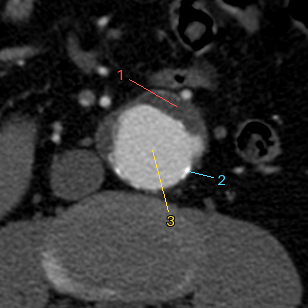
Axial CT angiography image of the abdomen.
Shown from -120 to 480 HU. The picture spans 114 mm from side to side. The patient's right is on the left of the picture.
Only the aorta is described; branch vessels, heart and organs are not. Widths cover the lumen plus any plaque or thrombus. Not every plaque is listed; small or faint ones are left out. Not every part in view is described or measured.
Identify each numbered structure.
1. Non-calcified plaque or thrombus in the abdominal aorta.
2. Wall calcification in the abdominal aorta.
3. True lumen of the abdominal aorta.
Dissection of the abdominal aorta. Calcified plaque.